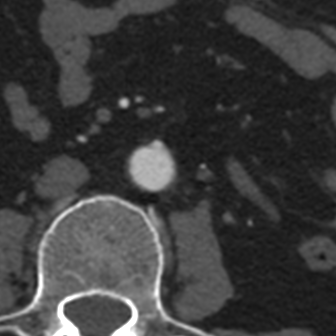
Axial CT angiography image of the abdomen.
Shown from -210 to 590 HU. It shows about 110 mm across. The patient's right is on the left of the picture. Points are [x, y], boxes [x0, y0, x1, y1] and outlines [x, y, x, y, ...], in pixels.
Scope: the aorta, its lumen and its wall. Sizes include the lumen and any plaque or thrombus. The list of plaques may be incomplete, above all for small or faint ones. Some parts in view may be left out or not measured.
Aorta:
Abdominal aorta [130, 146, 174, 190]: not aneurysmal, dissected or narrowed, about 15 mm across.
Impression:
No aneurysm, dissection or stenosis here.